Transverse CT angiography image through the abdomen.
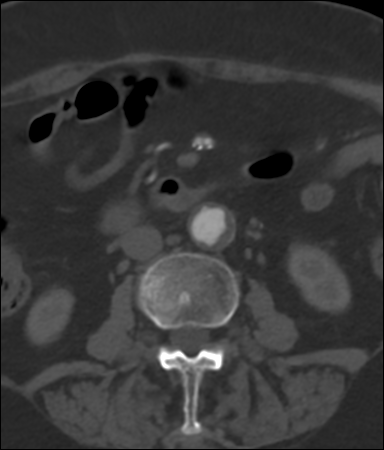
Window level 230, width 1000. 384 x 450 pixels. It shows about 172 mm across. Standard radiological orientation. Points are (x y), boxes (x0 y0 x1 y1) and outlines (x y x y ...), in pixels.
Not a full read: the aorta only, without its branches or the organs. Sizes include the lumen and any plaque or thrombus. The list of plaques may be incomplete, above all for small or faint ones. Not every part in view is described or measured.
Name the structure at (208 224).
Contrast-filled lumen of the abdominal aorta.
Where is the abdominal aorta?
Outline (201 204 218 204 233 218 233 236 221 248 203 248 192 239 189 216).
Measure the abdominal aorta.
About 21 mm across.
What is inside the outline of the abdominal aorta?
Contrast-filled lumen: outline (203 207 219 207 224 210 225 229 212 245 196 240 191 233 192 219), about 340 HU. Non-calcified plaque or thrombus: outline (225 211 233 218 234 230 230 234 231 239 221 248 212 249 227 228), along the left posterior wall, near 40 HU.
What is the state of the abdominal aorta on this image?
Single lumen, without aneurysm or stenosis.